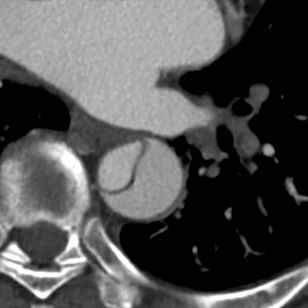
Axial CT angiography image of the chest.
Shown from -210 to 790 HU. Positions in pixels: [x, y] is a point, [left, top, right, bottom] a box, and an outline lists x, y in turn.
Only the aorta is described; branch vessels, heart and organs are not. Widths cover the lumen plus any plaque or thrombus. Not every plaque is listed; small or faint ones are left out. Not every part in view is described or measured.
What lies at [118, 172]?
True lumen of the descending aorta.
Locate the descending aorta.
Outline [145, 137, 154, 137, 174, 153, 183, 172, 183, 183, 178, 196, 165, 211, 152, 218, 130, 218, 115, 211, 100, 194, 97, 168, 109, 150].
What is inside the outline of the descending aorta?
True lumen: [118, 172], along the right anterior wall, near 440 HU. False lumen: outline [146, 137, 154, 137, 174, 153, 183, 172, 183, 183, 178, 196, 165, 211, 152, 218, 130, 218, 115, 211, 104, 196, 120, 193, 134, 183], on the left posterior side, about 380 HU.
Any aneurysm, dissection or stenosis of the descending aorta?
Dissected, with a true and a false lumen.